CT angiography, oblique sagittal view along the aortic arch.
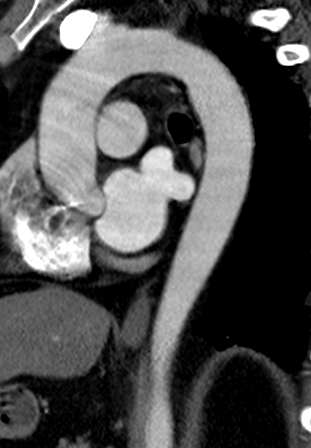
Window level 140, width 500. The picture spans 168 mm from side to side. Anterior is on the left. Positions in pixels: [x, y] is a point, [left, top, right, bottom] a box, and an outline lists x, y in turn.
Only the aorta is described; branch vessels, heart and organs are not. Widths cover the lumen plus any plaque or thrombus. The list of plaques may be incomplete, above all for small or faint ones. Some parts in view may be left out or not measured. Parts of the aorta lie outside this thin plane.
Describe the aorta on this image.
Aorta from the ascending part to the descending thoracic part: [40, 21, 251, 447]
- finding: no aneurysm, dissection or stenosis
- size: greatest width here about 29 mm